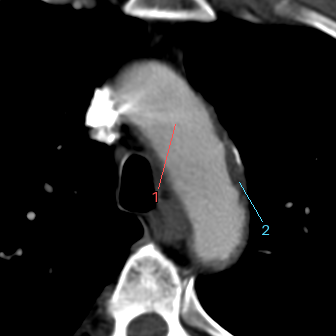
Axial CT angiography image of the upper chest.
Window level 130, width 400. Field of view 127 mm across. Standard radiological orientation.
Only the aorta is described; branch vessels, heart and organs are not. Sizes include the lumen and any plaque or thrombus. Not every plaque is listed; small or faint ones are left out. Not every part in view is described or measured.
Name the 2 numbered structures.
1. Lumen of the aortic arch.
2. Non-calcified plaque or thrombus in the aortic arch.
No aneurysm, dissection or stenosis here. Atherosclerosis, with non-calcified plaque or thrombus.